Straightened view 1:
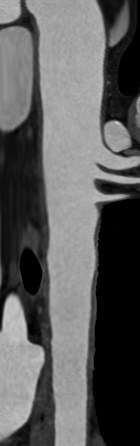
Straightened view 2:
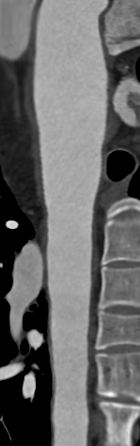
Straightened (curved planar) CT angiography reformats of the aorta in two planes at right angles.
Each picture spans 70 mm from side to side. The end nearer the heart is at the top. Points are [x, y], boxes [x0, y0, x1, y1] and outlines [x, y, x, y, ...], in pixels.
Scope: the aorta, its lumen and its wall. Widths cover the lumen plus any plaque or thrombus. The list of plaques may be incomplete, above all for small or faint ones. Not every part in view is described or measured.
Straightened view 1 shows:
Aorta from the ascending part to the descending thoracic part outline [25, 0, 95, 0, 102, 13, 105, 42, 99, 128, 103, 144, 92, 180, 100, 201, 94, 203, 97, 219, 93, 234, 95, 261, 85, 362, 84, 445, 55, 445, 53, 330, 47, 259, 50, 229, 42, 160, 44, 117, 40, 91, 40, 37, 35, 17, 25, 6]: not aneurysmal, dissected or narrowed, greatest width here about 32 mm.
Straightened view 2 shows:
Aorta from the ascending part to the descending thoracic part outline [46, 0, 96, 0, 103, 7, 99, 13, 98, 30, 107, 76, 106, 113, 100, 176, 91, 216, 90, 290, 85, 335, 85, 445, 54, 445, 52, 418, 56, 377, 48, 287, 48, 213, 33, 81, 37, 40, 46, 10, 43, 2]: borderline calibre in the ascending part; not dissected or narrowed, up to about 36 mm wide on this picture.
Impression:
Borderline calibre of the ascending aorta.